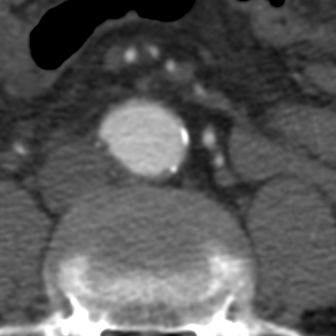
Transverse CT angiography image through the abdomen.
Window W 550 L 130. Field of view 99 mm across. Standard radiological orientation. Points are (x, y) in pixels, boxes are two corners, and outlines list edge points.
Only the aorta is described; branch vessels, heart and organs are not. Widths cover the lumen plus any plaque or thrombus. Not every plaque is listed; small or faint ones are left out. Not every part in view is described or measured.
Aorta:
Abdominal aorta outline (130, 101) (160, 103) (186, 127) (190, 147) (183, 156) (183, 166) (172, 177) (149, 184) (130, 184) (112, 175) (102, 163) (98, 154) (100, 124) (115, 107): mild dilatation, diameter about 26 mm. Lumen: outline (130, 101) (160, 103) (180, 121) (181, 161) (156, 177) (135, 175) (121, 166) (98, 136) (105, 117), near 240 HU. Non-calcified wall material: (114, 167), on the right posterior side, about 30 HU. Calcified plaque: (184, 135), along the left wall.
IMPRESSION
Mild dilatation of the abdominal aorta. Atherosclerosis, with calcified and non-calcified wall material.